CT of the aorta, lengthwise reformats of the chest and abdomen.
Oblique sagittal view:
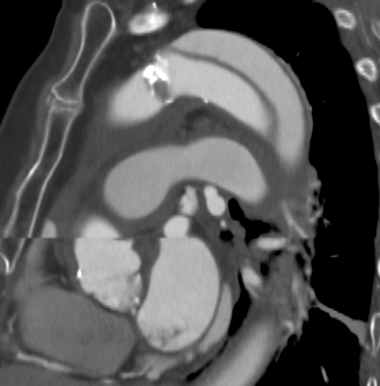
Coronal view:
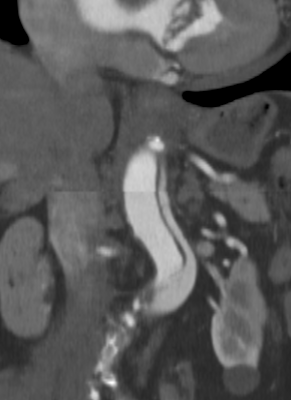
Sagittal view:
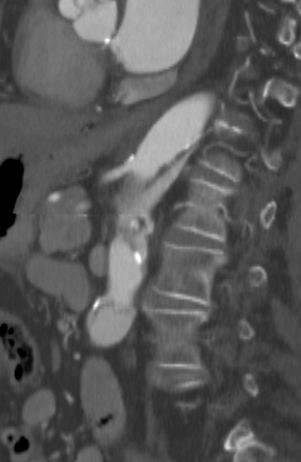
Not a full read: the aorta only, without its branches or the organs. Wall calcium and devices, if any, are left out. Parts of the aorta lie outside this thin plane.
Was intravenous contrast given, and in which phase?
Arterial phase.
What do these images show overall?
Taken as a whole, the scan shows an untreated aortic dissection.